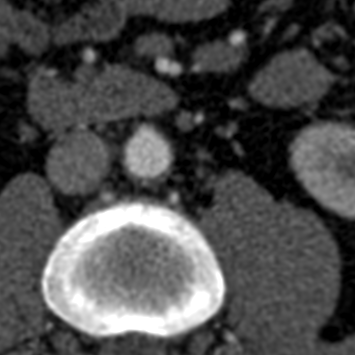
Axial CT angiography image of the abdomen.
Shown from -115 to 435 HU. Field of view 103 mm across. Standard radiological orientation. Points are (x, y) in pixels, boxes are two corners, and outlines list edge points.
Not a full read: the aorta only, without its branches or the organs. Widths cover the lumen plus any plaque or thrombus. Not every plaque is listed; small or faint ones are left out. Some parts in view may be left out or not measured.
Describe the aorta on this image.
Abdominal aorta outline (141, 129) (150, 129) (159, 136) (169, 153) (165, 174) (155, 184) (139, 184) (127, 165) (127, 146): not aneurysmal, dissected or narrowed, short axis about 12 mm (oblique cut).